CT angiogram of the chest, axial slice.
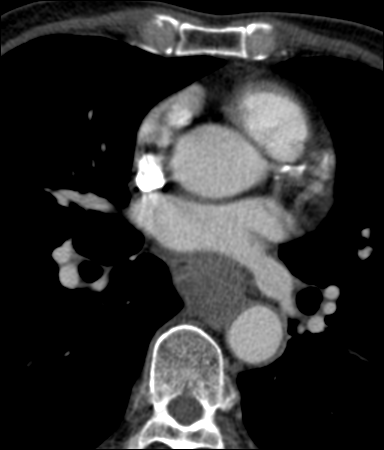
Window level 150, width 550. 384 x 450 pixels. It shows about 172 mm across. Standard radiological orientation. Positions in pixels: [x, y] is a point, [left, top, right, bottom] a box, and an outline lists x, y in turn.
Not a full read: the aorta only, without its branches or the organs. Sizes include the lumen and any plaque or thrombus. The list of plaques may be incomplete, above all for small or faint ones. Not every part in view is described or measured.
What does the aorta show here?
Proximal ascending aorta: [171, 126, 264, 197]
- finding: no dissection or stenosis seen; the true width is hard to judge on this cut
- size: about 31 mm wide, cut at a slant
Descending aorta: [228, 306, 281, 362]
- finding: single lumen, without aneurysm or stenosis
- size: 26 x 23 mm
- lumen: about 250 HU